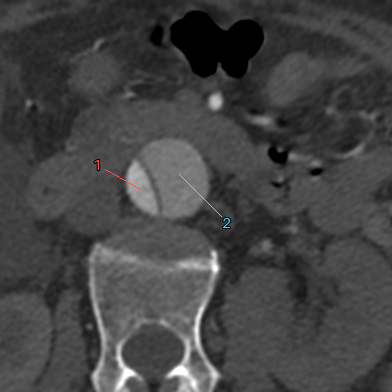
CT angiogram of the abdomen, axial slice.
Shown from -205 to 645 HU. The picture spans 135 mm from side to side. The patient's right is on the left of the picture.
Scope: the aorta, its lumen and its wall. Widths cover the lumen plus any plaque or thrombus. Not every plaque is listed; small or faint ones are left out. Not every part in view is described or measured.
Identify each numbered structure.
1. True lumen of the abdominal aorta.
2. False lumen of the abdominal aorta.
Dissection of the abdominal aorta.